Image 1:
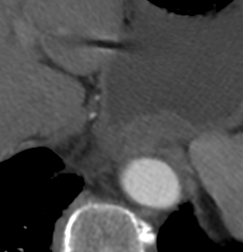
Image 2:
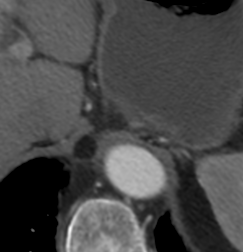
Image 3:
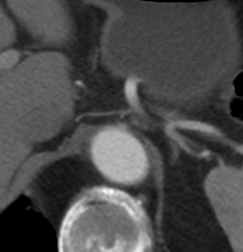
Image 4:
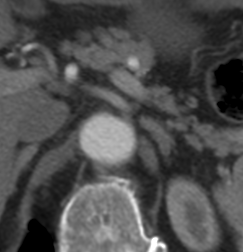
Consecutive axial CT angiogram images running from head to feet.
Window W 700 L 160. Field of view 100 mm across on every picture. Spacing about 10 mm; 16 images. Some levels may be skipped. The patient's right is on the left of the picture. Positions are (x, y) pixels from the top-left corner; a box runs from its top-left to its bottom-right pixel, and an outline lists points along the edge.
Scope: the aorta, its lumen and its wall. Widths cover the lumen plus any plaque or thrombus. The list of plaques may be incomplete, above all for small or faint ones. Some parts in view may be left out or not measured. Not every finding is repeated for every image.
Image 1. Aorta (125, 159)-(177, 206): single lumen, without aneurysm or stenosis, short axis about 19 mm (oblique cut).
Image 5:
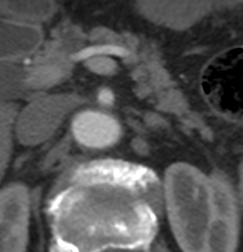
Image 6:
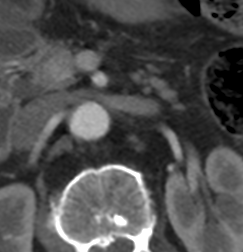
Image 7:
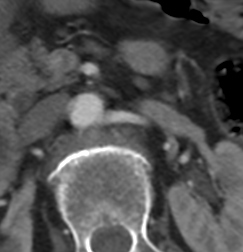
Image 5. Abdominal aorta (73, 111)-(117, 146): not aneurysmal, dissected or narrowed, about 14 mm wide, cut at a slant.
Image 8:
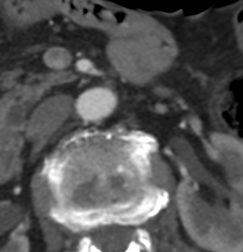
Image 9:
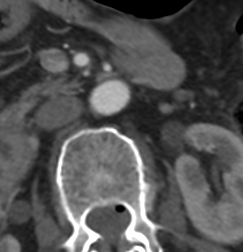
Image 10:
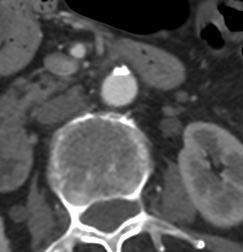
Image 9. Abdominal aorta (92, 80)-(127, 112): no aneurysm, dissection or stenosis, short axis about 12 mm (oblique cut).
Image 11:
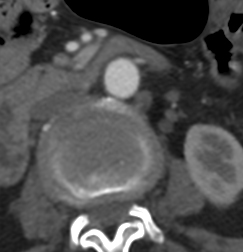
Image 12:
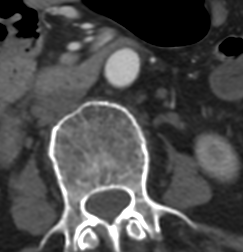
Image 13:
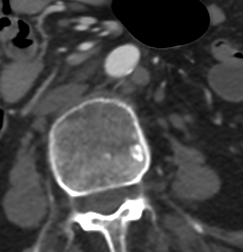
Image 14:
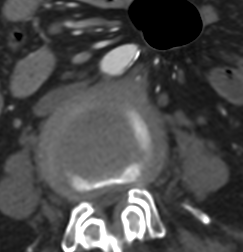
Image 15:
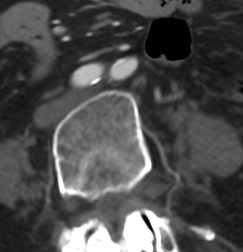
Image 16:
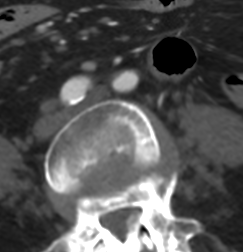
Image 16. Left iliac artery (129, 76): no dissection or stenosis seen.
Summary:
No aneurysm, dissection or stenosis on these images. Atherosclerosis, with calcified plaque.